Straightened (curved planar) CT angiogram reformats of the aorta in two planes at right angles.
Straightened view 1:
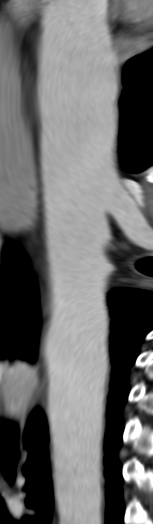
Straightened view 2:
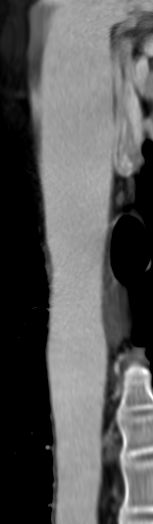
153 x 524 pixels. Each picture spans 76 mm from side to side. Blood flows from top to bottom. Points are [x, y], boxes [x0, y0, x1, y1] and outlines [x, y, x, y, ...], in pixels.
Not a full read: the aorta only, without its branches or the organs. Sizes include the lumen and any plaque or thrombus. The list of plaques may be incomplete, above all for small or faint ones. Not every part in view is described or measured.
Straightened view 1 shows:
Aorta from the ascending part to the descending thoracic part [39, 0, 133, 523]: slightly wide in the ascending part (borderline), with no dissection or stenosis, greatest width here about 38 mm.
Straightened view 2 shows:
Aorta from the ascending part to the descending thoracic part [32, 0, 121, 523]: slightly wide in the ascending part (borderline), with no dissection or stenosis, greatest width here about 37 mm. Non-calcified plaque or thrombus: [54, 442].
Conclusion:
Borderline calibre of the ascending aorta. Non-calcified plaque or thrombus.